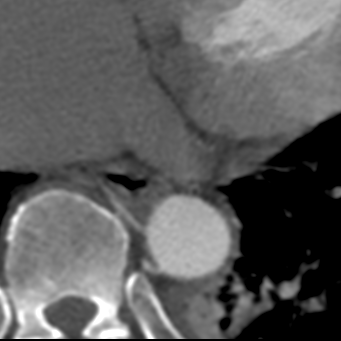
Axial CT angiography image of the chest.
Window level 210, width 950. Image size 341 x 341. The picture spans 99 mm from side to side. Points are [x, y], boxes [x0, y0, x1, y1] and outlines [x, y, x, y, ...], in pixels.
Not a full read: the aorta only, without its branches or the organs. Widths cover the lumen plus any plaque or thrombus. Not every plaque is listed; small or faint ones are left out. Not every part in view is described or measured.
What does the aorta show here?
Descending thoracic aorta outline [170, 196, 198, 198, 224, 219, 228, 254, 212, 273, 178, 278, 156, 266, 147, 243, 147, 226, 154, 210]: single lumen, without aneurysm or stenosis, diameter about 24 mm. Patent lumen: about 390 HU.